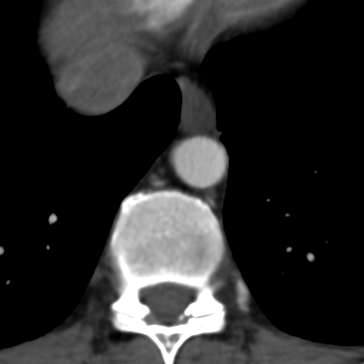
Axial CT angiography image of the chest.
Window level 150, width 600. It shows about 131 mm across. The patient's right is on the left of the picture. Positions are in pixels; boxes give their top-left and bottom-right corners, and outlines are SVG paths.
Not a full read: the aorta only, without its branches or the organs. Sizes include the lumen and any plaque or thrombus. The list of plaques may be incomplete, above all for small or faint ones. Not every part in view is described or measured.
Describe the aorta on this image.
Descending thoracic aorta: x1=176 y1=138 x2=225 y2=185
- finding: single lumen, without aneurysm or stenosis
- size: measuring 19 by 17 mm
- lumen: about 250 HU